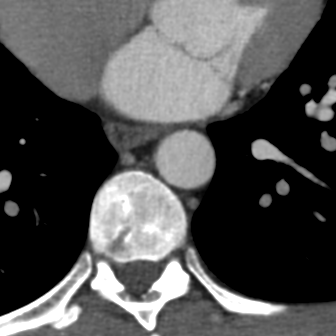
CT of the chest, axial slice.
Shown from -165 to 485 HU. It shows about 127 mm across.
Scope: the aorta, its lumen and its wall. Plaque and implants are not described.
The image passes through the descending aorta.
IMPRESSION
Contrast-enhanced, arterial phase. The aortic blood measures about 260 HU. Normal aorta.